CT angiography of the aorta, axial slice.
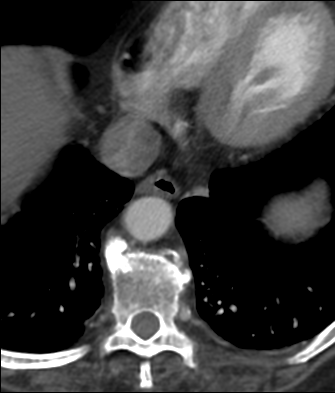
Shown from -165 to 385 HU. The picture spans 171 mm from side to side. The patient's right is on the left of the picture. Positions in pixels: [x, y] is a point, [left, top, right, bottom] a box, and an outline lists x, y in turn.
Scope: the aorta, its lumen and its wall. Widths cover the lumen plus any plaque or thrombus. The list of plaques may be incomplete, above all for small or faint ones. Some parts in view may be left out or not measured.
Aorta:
Aorta [127, 198, 169, 239]: no aneurysm, dissection or stenosis, about 22 mm across. Contrast-filled lumen: about 190 HU.
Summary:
No aneurysm, dissection or stenosis here.